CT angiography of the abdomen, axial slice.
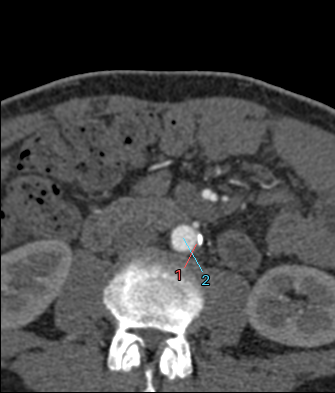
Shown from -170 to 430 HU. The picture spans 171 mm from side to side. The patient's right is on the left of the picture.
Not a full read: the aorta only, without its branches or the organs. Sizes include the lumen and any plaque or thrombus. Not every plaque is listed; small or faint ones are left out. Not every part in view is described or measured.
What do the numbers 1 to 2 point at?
1. Wall calcification in the abdominal aorta.
2. Patent lumen of the abdominal aorta.
No aneurysm, dissection or stenosis here. Atherosclerosis, with calcified plaque.